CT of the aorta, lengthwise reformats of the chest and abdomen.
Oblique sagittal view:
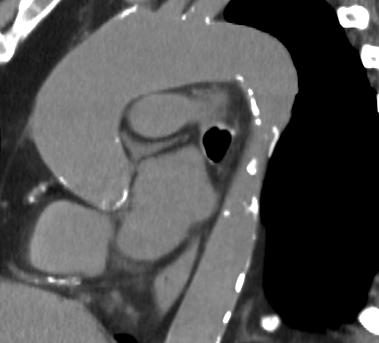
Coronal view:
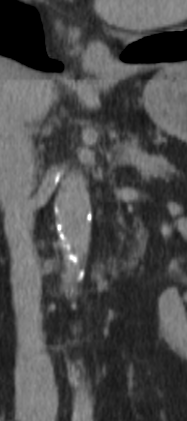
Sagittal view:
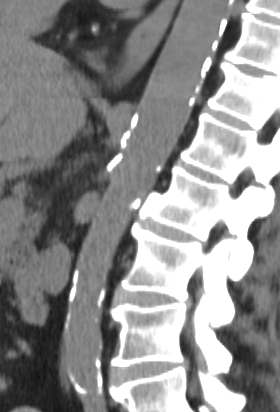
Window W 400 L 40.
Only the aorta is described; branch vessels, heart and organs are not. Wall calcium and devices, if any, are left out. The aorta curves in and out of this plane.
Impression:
Non-contrast CT. The aortic blood measures about 40 HU. No aortic aneurysm.